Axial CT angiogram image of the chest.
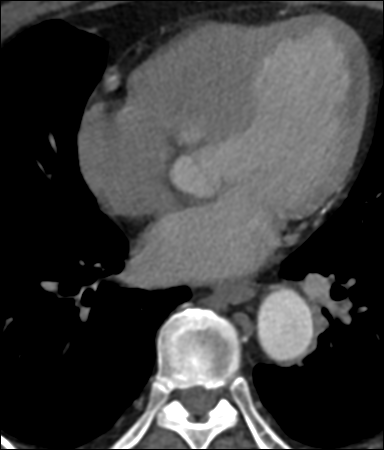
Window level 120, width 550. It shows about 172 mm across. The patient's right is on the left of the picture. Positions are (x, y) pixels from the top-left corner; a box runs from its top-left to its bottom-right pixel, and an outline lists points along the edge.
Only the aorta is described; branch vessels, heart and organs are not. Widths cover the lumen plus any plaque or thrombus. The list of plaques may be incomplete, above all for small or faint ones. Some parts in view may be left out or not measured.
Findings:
Descending aorta (260, 290)-(311, 359): single lumen, without aneurysm or stenosis, short axis about 23 mm (oblique cut).
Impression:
No aneurysm, dissection or stenosis here.